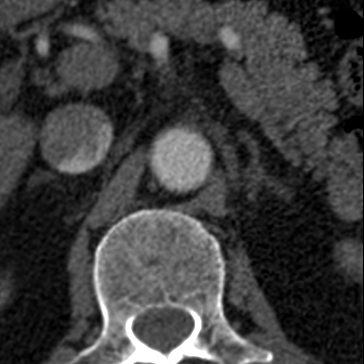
Transverse CT angiography image through the abdomen.
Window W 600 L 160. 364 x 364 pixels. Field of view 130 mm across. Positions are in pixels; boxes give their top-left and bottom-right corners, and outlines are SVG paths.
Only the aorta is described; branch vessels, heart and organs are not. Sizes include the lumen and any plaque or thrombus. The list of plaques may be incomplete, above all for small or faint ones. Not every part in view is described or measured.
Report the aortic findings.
Abdominal aorta: x1=152 y1=129 x2=209 y2=188
- finding: unremarkable
- size: 21 x 20 mm